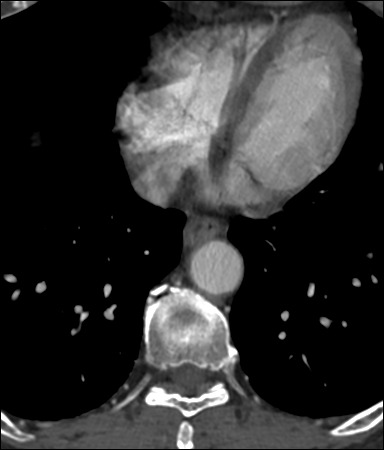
Transverse CT angiogram image through the chest.
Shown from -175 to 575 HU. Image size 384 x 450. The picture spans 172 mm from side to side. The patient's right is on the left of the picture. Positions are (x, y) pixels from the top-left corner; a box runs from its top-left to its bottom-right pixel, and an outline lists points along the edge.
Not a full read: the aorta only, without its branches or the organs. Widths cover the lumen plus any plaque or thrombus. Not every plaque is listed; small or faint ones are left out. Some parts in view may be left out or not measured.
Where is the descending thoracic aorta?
(186, 237)-(240, 293).
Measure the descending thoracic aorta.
About 25 mm across.
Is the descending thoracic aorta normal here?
Not aneurysmal, dissected or narrowed.
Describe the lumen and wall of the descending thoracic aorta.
Patent lumen: (218, 272), about 290 HU. Non-calcified wall material: outline (204, 237) (211, 237) (211, 240) (195, 251) (191, 264) (186, 266) (189, 249), on the right anterior side, about 80 HU.